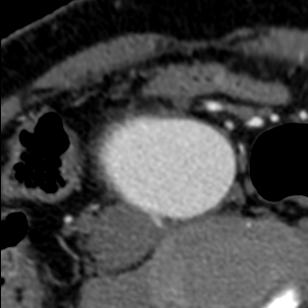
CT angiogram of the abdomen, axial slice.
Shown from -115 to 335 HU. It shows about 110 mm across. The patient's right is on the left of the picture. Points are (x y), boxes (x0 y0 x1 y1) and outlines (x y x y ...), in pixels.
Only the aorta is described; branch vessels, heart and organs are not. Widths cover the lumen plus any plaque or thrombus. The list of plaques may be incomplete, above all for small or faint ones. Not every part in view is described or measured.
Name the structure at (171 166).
Lumen of the abdominal aorta.
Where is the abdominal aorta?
Outline (136 114 183 118 217 128 230 141 236 154 236 177 230 190 213 207 184 219 153 219 124 200 105 175 101 149 109 133 122 120).
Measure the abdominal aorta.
49 x 37 mm.
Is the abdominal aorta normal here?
Aneurysmal.
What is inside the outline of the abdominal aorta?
Lumen: about 220 HU.